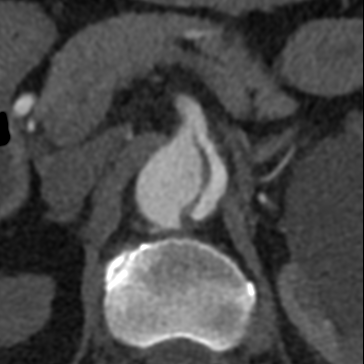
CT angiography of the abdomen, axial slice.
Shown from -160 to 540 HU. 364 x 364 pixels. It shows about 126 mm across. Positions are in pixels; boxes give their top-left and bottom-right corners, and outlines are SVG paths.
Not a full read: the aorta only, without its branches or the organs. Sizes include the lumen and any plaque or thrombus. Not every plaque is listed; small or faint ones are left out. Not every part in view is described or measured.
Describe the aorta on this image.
[{"segment": "abdominal aorta", "location": "outline M186 123L201 125L206 130L223 166L225 182L223 192L198 223L184 229H168L155 223L139 204V176L149 160L167 147Z", "finding": "dissection", "size": "37 x 28 mm", "true lumen": "outline M187 123L201 125L206 130V138L214 145L225 172L223 192L199 218L193 217L192 213L214 175L209 155L197 135L194 132L190 142L178 139L180 129Z, along the left anterior wall, about 310 HU", "false lumen": "(x=169, y=180), on the right side, about 280 HU", "non-calcified wall material": "outline M196 195L200 200L190 215L197 223L181 229L178 213Z, on the posterior side; (x=206, y=180), on the left side"}]